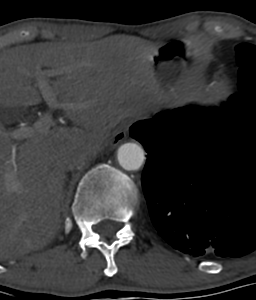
CT angiogram of the chest, axial slice.
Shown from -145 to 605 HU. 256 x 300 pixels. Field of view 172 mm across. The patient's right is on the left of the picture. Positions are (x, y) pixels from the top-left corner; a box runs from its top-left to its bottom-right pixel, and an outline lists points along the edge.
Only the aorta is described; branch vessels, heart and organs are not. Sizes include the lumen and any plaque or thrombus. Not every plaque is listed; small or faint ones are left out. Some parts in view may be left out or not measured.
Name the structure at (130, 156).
Lumen of the descending aorta.
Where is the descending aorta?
Outline (126, 143) (135, 143) (143, 151) (143, 161) (137, 169) (125, 169) (118, 161) (118, 149).
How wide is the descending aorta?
Diameter about 19 mm.
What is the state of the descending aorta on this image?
No aneurysm, dissection or stenosis.
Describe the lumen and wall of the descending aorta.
Lumen: about 330 HU.